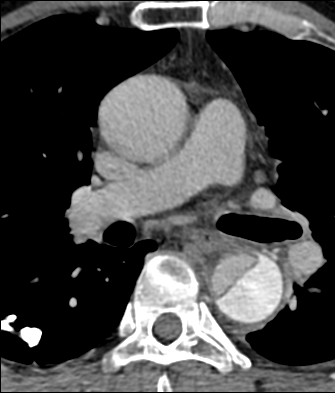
CT angiogram of the chest, axial slice.
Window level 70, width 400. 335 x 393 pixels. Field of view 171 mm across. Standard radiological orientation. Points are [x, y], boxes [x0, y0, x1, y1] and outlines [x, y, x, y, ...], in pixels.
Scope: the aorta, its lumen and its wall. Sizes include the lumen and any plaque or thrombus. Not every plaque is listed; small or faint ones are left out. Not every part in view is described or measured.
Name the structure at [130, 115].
Patent lumen of the proximal ascending aorta.
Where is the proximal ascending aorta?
[100, 76, 185, 159].
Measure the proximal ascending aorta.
Diameter about 43 mm.
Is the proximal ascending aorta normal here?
Mildly dilated; no dissection or stenosis.
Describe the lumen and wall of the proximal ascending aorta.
Patent lumen: near 140 HU.
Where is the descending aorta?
[212, 253, 282, 323].
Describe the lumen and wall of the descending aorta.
True lumen: outline [240, 254, 249, 255, 255, 260, 249, 266, 244, 267, 245, 272, 240, 277, 235, 276, 234, 283, 217, 294, 212, 289, 212, 277, 216, 266, 223, 259, 232, 255, 237, 257], along the right anterior wall, near 130 HU. False lumen: outline [259, 253, 275, 259, 274, 262, 281, 273, 282, 295, 277, 307, 265, 319, 244, 323, 232, 319, 224, 313, 216, 304, 216, 299, 222, 297, 246, 271, 257, 263], along the left posterior wall, about 210 HU.
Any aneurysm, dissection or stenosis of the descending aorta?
Dissection, with two lumens.
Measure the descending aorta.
37 x 36 mm.
The ascending aorta is spared here and on the rest of the scan: Stanford type B.